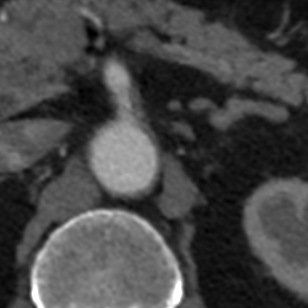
CT angiography of the abdomen, axial slice.
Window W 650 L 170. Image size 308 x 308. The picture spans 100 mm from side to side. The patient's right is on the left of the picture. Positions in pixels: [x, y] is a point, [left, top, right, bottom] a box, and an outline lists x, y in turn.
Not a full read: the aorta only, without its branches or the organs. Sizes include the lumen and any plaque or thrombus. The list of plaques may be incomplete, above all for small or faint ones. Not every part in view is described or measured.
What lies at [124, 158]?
Lumen of the abdominal aorta.
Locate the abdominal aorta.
Outline [117, 122, 132, 122, 155, 151, 153, 176, 142, 189, 115, 191, 107, 187, 92, 168, 92, 143, 103, 130].
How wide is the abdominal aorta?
About 22 mm across.
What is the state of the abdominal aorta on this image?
No aneurysm, dissection or stenosis.
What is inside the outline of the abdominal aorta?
Lumen: about 260 HU.